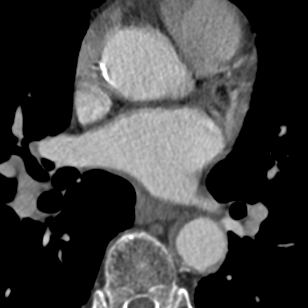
Axial CT angiogram image of the chest.
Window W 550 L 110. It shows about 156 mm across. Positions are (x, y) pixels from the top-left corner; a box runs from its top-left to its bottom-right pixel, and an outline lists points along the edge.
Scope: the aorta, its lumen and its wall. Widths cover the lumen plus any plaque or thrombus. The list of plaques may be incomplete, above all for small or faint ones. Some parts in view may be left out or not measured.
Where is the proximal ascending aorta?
(95, 29)-(189, 99).
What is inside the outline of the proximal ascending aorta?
Contrast-filled lumen: about 220 HU. Wall calcification: (102, 66), along the right wall.
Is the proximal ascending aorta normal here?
Borderline calibre; not dissected or narrowed.
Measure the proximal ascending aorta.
About 36 mm wide, cut at a slant.
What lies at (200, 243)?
Contrast-filled lumen of the descending thoracic aorta.
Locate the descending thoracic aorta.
(173, 218)-(226, 273).
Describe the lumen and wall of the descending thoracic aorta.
Contrast-filled lumen: outline (200, 218) (208, 218) (215, 223) (224, 237) (224, 241) (221, 243) (224, 251) (220, 258) (203, 270) (198, 270) (186, 263) (177, 249) (177, 237) (180, 231) (191, 221).
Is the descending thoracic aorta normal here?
No aneurysm, dissection or stenosis.
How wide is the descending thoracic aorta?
About 28 mm across.